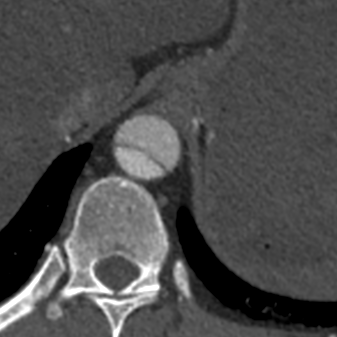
Axial CT angiogram image of the chest.
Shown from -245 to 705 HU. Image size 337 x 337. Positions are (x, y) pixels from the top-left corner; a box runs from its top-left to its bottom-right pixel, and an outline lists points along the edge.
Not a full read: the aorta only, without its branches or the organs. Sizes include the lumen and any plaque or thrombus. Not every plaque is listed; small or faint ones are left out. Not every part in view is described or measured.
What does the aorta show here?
Descending thoracic aorta: outline (137, 115) (155, 115) (176, 132) (179, 157) (160, 176) (131, 176) (118, 163) (115, 135) (120, 125)
- finding: dissected, with a true and a false lumen
- true lumen: outline (116, 152) (142, 157) (162, 174) (131, 176) (118, 163), along the right posterior wall, near 390 HU
- false lumen: (154, 138), about 290 HU